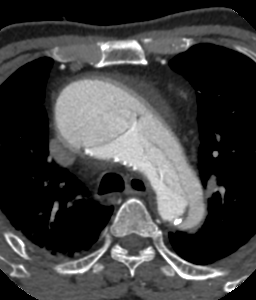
CT angiography of the upper chest, axial slice.
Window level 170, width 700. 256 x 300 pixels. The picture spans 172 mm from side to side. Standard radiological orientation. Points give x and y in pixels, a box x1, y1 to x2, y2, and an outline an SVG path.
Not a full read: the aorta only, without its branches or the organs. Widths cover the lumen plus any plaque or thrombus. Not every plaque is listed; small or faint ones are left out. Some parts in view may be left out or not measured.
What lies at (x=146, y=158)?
True lumen of the aortic arch.
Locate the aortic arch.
Outline M84 79L107 81L134 94L171 132L200 185L203 214L196 224L186 228L170 225L153 209L149 197L150 182L142 172L119 162L89 157L82 149L71 147L61 135L55 118L57 99L68 85Z.
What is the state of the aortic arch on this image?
Dissected and aneurysmal.
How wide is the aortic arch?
Cut lengthwise, about 49 mm wide.
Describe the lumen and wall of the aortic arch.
True lumen: outline M130 133H136L155 144L170 165L168 167H172L178 174L188 201L180 215H177L172 222L164 220L159 214L157 195L147 177L135 164L120 160L117 156L112 158L107 156L103 159L93 154L94 148L104 147Z, near 370 HU. False lumen: outline M84 79L107 81L133 94L171 132L200 185L203 214L196 224L185 227L192 214L188 195L172 166L174 161H168L149 138L130 132L101 147L87 138L89 149L70 146L61 135L55 118L57 99L68 85Z, near 320 HU. Non-calcified plaque or thrombus: outline M151 187L156 195V213L150 203L149 190Z; outline M187 206L190 208V212L184 220L181 214L183 209Z. Calcified plaque: (x=87, y=151); (x=116, y=159); (x=135, y=167); (x=177, y=221).